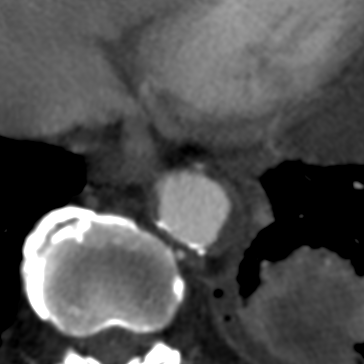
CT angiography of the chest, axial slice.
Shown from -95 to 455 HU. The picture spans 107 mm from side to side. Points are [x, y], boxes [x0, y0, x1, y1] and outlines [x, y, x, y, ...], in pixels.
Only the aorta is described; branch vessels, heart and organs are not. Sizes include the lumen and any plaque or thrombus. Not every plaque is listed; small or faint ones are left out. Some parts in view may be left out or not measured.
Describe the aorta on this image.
Descending thoracic aorta: [153, 164, 246, 252]
- finding: non-enhancing wall thickening beside the lumen
- size: about 24 mm wide, cut at a slant
- patent lumen: outline [183, 174, 213, 183, 227, 201, 225, 218, 208, 244, 192, 241, 187, 245, 169, 232, 169, 224, 161, 218, 162, 188, 167, 178, 179, 180], taking 55% of the vessel's area
- wall thickening: [157, 200], on the right side; [191, 171], on the anterior side; outline [212, 175, 234, 185, 246, 202, 246, 229, 223, 252, 212, 252, 210, 243, 226, 218, 228, 201, 224, 192, 209, 180], along the left wall
- calcified plaque: [161, 224], along the right wall; [194, 245], along the posterior wall